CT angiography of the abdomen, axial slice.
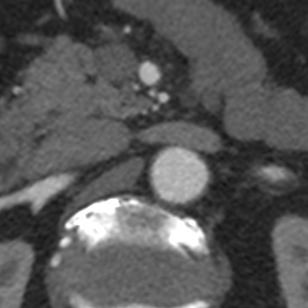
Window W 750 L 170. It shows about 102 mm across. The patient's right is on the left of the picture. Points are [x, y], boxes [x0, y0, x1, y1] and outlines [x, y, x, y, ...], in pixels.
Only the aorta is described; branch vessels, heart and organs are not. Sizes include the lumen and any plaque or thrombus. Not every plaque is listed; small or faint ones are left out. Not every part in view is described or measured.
Aorta:
Abdominal aorta [153, 148, 204, 202]: not aneurysmal, dissected or narrowed, measuring 18 by 17 mm.
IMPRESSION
No aneurysm, dissection or stenosis here.